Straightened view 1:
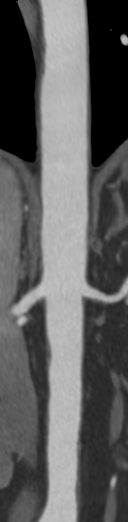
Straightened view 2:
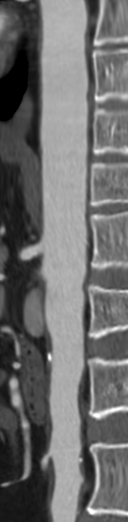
CT angiogram: the aorta straightened along its center line, two perpendicular views.
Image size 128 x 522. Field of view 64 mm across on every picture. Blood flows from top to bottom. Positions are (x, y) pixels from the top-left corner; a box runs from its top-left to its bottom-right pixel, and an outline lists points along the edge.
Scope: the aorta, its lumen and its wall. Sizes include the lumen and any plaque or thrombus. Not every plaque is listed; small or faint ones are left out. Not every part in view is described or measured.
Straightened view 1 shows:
Aorta from the descending thoracic part to the abdominal part: outline (41, 0) (83, 0) (87, 37) (87, 220) (81, 297) (85, 407) (81, 501) (75, 521) (39, 521) (48, 494) (48, 435) (43, 420) (48, 378) (41, 231) (42, 91) (37, 82) (43, 63)
- finding: no aneurysm, dissection or stenosis
- size: greatest width here about 24 mm
- non-calcified wall material: (42, 69); (48, 352); (78, 489)
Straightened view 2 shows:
Aorta from the descending thoracic part to the abdominal part: outline (40, 0) (83, 0) (87, 17) (87, 244) (81, 286) (86, 370) (80, 418) (83, 480) (74, 521) (53, 521) (51, 510) (44, 505) (48, 488) (44, 429) (47, 285) (41, 273) (43, 255) (35, 250) (44, 230)
- finding: single lumen, without aneurysm or stenosis
- size: greatest width here about 24 mm
- non-calcified wall material: (48, 375); (51, 477)
- wall calcification: (49, 357)
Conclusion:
No aneurysm, dissection or stenosis here. Atherosclerosis, with calcified and non-calcified wall material.